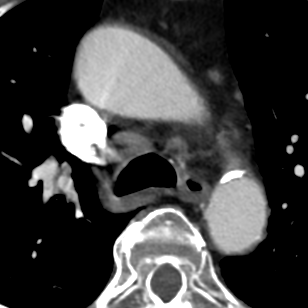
Transverse CT angiogram image through the chest.
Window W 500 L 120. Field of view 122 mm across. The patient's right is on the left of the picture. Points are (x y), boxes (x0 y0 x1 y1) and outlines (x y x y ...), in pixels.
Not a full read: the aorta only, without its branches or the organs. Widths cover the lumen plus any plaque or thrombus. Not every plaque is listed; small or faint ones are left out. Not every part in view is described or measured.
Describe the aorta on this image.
Ascending aorta: (75 26 203 120)
- finding: not aneurysmal, dissected or narrowed
- size: about 33 mm wide, cut at a slant
Descending thoracic aorta: (207 167 265 252)
- finding: no aneurysm, dissection or stenosis
- size: about 23 mm wide, cut at a slant
- wall calcification: (233 174), along the anterior wall